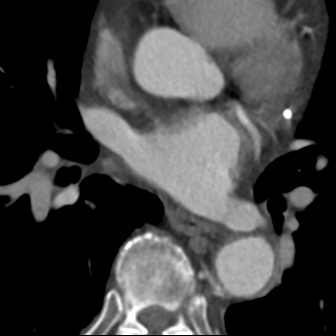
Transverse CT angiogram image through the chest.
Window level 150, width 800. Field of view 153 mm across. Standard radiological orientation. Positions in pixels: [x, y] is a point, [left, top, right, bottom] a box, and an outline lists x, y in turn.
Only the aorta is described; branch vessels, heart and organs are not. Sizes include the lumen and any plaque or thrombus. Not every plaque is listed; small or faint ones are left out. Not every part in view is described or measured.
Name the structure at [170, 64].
Patent lumen of the proximal ascending aorta.
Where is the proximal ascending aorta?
[135, 29, 221, 96].
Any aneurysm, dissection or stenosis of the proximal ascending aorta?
No dissection or stenosis seen; the true width is hard to judge on this cut.
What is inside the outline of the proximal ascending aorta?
Patent lumen: near 300 HU.
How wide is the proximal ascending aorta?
About 29 mm wide, cut at a slant.
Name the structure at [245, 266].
Patent lumen of the descending thoracic aorta.
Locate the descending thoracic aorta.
[215, 237, 273, 294].
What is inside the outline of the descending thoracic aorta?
Patent lumen: near 290 HU.
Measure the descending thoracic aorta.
29 x 24 mm.
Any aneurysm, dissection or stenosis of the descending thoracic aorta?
Single lumen, without aneurysm or stenosis.